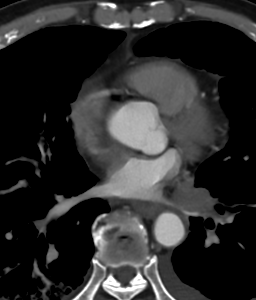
Transverse CT angiography image through the chest.
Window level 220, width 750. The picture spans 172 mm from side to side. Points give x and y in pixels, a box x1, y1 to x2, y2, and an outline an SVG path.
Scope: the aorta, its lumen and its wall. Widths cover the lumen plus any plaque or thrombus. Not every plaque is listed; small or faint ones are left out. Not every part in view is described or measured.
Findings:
Descending thoracic aorta x1=154 y1=211 x2=184 y2=246: not aneurysmal, dissected or narrowed, 24 x 21 mm. Contrast-filled lumen: near 370 HU.
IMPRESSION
No aneurysm, dissection or stenosis here.